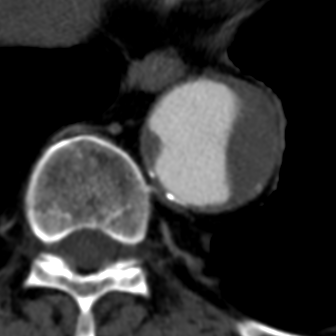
CT angiography of the aorta, axial slice.
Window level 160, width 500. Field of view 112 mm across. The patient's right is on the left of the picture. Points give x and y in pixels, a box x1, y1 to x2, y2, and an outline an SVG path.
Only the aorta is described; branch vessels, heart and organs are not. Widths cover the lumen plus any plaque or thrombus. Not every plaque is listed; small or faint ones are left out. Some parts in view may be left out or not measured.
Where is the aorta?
Outline M206 72H225L255 84L272 101L284 131V152L272 182L256 198L225 211H206L170 200L162 192L160 183L148 174L146 131L158 101L175 84Z.
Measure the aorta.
Measuring 47 by 46 mm.
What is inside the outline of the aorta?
Patent lumen: outline M198 80L223 84L234 95V117L224 145L228 196L220 202L204 204L186 202L160 182L154 166L162 152V141L150 127V117L166 95Z, on the right side. Non-calcified wall material: (x=153, y=145), on the right side; (x=255, y=147), on the left side. Calcified plaque: (x=170, y=196), along the right posterior wall.
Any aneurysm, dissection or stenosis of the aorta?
Aneurysmal dilatation.